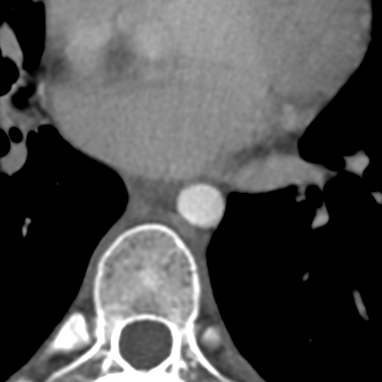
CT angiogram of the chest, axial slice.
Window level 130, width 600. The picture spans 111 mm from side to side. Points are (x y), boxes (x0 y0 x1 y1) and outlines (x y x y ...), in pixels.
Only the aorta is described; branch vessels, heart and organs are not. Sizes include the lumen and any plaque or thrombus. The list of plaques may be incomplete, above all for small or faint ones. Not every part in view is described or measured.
FINDINGS
Descending thoracic aorta (179 186 217 222): no aneurysm, dissection or stenosis, diameter about 11 mm.
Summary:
No aneurysm, dissection or stenosis here.